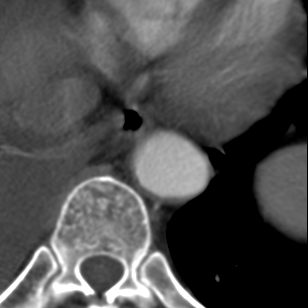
CT angiogram of the aorta, axial slice.
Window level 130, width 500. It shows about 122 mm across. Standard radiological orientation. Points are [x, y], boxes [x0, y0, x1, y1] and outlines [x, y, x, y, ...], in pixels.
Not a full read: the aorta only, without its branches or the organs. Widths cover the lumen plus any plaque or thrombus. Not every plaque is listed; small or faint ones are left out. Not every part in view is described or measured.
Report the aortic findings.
Aorta: [135, 133, 207, 197]
- finding: single lumen, without aneurysm or stenosis
- size: measuring 30 by 25 mm